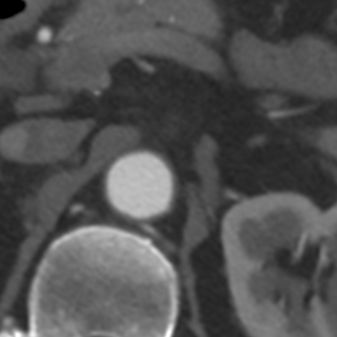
Transverse CT angiogram image through the abdomen.
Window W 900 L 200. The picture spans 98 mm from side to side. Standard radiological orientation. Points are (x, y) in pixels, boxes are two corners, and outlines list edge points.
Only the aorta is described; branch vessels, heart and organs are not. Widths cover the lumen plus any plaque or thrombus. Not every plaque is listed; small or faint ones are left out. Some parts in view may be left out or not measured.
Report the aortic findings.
[{"segment": "abdominal aorta", "location": "(108, 154)-(169, 215)", "finding": "no aneurysm, dissection or stenosis", "size": "measuring 19 by 18 mm", "lumen": "near 410 HU"}]